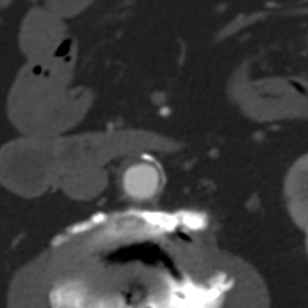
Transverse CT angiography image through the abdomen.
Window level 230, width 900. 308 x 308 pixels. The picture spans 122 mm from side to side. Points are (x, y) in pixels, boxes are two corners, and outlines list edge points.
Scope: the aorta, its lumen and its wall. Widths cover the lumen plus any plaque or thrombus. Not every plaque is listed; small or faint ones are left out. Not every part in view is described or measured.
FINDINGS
Abdominal aorta outline (140, 154) (150, 156) (164, 171) (164, 185) (160, 192) (145, 200) (123, 195) (116, 185) (119, 165): not aneurysmal, dissected or narrowed, 20 x 18 mm. Lumen: (141, 181), about 370 HU. Non-calcified wall material: outline (130, 157) (138, 157) (141, 161) (125, 169) (122, 173) (122, 189) (119, 190) (116, 171), along the right anterior wall, near 40 HU. Wall calcification: (146, 156), along the anterior wall.
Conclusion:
No aneurysm, dissection or stenosis here. Atherosclerosis, with calcified and non-calcified wall material.